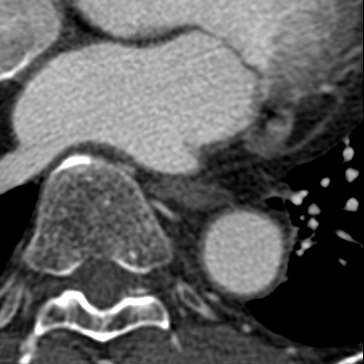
Axial CT angiography image of the chest.
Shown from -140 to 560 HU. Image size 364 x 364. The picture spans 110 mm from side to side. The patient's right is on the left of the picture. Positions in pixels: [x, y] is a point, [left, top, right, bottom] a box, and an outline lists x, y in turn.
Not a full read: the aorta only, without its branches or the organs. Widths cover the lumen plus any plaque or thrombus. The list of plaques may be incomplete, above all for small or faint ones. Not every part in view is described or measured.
Findings:
Descending aorta [195, 206, 290, 300]: not aneurysmal, dissected or narrowed, about 29 mm across. Lumen: [242, 252], about 300 HU. Non-calcified wall material: [204, 273], on the right posterior side; [284, 262], along the left posterior wall.
Summary:
No aneurysm, dissection or stenosis here. Atherosclerosis, with non-calcified plaque or thrombus.